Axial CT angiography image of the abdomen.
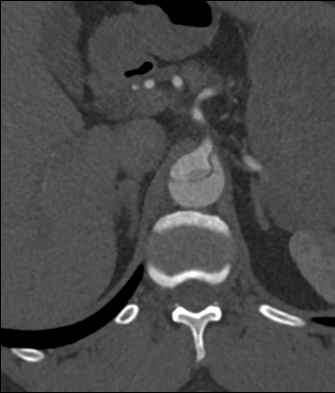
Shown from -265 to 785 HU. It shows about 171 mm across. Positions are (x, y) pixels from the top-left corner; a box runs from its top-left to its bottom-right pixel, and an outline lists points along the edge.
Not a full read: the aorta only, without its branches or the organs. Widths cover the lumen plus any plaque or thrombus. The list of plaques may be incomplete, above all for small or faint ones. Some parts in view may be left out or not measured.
FINDINGS
Abdominal aorta outline (202, 148) (210, 149) (218, 161) (223, 176) (222, 187) (219, 194) (209, 203) (198, 206) (182, 205) (170, 191) (172, 168) (181, 157): dissection, with two lumens, 31 x 27 mm. True lumen: (188, 164), along the anterior wall. False lumen: (198, 195), on the posterior side, near 270 HU.
IMPRESSION
Dissection of the abdominal aorta.